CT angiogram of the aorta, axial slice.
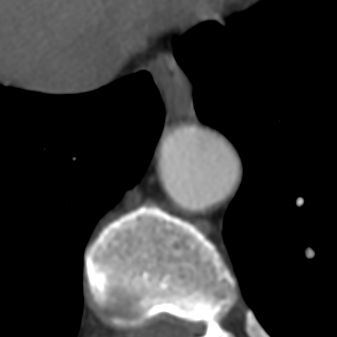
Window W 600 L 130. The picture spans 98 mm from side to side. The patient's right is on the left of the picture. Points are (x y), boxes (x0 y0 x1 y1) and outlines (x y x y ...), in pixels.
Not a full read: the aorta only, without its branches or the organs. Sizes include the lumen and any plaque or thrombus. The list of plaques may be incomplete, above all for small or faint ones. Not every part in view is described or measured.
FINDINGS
Aorta (161 128 234 207): not aneurysmal, dissected or narrowed, diameter about 22 mm.
IMPRESSION
No aneurysm, dissection or stenosis here.